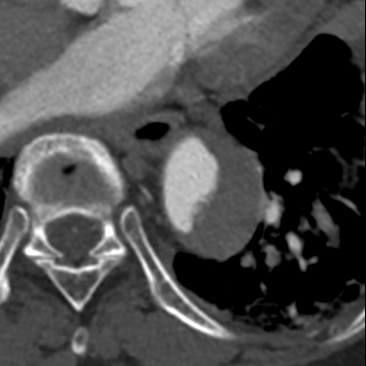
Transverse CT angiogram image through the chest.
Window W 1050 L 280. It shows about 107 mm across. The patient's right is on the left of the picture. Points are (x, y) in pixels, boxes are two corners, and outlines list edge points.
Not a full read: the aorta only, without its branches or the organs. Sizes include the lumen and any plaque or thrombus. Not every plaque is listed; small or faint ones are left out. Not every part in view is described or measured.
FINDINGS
Descending thoracic aorta outline (198, 131) (215, 131) (233, 145) (252, 152) (257, 157) (264, 189) (264, 214) (238, 245) (221, 252) (203, 252) (187, 245) (159, 199) (163, 166) (170, 150) (182, 138): dissection, about 30 mm wide, cut at a slant. True lumen: (189, 163), along the right anterior wall, about 530 HU. False lumen: outline (198, 131) (215, 131) (245, 152) (252, 152) (259, 164) (257, 178) (264, 189) (264, 214) (252, 221) (252, 228) (238, 245) (221, 252) (203, 252) (187, 245) (181, 236) (193, 229) (201, 232) (207, 226) (209, 208) (228, 184) (219, 178) (219, 160) (197, 135), on the left side, about 90 HU.
Summary:
Dissection of the descending thoracic aorta.